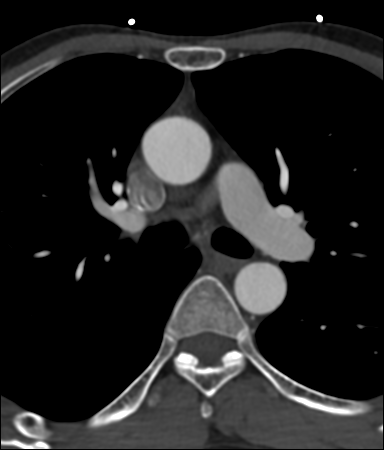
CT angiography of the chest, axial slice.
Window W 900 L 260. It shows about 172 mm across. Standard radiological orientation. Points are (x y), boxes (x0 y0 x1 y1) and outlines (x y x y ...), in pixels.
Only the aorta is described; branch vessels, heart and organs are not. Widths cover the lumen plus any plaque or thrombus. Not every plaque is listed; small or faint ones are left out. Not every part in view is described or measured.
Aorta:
Ascending aorta (143 117 210 183): single lumen, without aneurysm or stenosis, about 30 mm across.
Descending thoracic aorta (234 263 285 314): single lumen, without aneurysm or stenosis, measuring 23 by 23 mm.
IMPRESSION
No aneurysm, dissection or stenosis here.